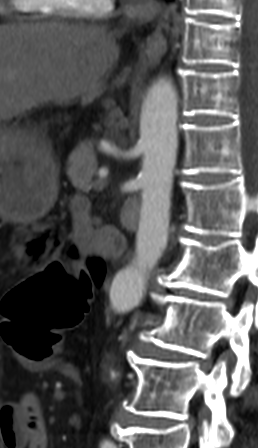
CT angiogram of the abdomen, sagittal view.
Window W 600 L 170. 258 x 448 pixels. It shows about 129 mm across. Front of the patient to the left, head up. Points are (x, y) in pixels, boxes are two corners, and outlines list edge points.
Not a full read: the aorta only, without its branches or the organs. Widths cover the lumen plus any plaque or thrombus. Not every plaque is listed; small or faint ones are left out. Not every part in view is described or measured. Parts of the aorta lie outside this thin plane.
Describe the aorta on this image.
Aorta from the diaphragm to the abdominal part outline (158, 80) (170, 80) (177, 98) (177, 146) (166, 243) (145, 279) (137, 305) (117, 311) (110, 289) (114, 277) (132, 264) (136, 254) (142, 205) (142, 191) (135, 189) (134, 180) (143, 157) (132, 150) (140, 139) (143, 100): not aneurysmal, dissected or narrowed, greatest width here about 19 mm. Wall calcification: (140, 175).